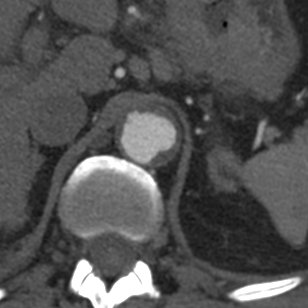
Transverse CT angiogram image through the aorta.
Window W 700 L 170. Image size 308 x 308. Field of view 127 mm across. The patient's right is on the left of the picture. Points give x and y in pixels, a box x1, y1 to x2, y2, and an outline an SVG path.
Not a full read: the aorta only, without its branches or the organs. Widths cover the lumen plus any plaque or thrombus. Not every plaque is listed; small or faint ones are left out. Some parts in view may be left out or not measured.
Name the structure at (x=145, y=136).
Lumen of the aorta.
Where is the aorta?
x1=117 y1=103 x2=179 y2=164.
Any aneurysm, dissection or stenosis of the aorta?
Non-enhancing wall thickening beside the lumen.
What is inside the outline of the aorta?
Lumen: (x=145, y=136), 65% of the cross-section, about 290 HU. Wall thickening: (x=161, y=113), near 50 HU.
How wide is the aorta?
Diameter about 26 mm.